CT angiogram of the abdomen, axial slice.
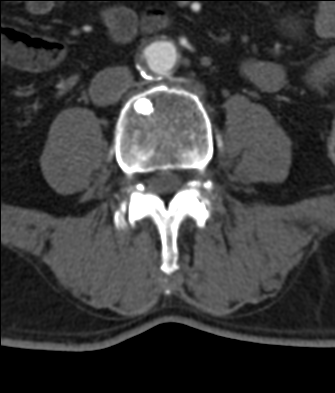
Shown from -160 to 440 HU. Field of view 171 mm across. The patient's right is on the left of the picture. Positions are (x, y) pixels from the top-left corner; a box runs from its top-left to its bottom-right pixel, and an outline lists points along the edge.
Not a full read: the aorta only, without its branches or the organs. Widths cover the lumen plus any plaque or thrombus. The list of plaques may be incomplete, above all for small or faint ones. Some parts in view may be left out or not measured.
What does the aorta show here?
Abdominal aorta: outline (153, 34) (168, 35) (176, 42) (180, 50) (180, 62) (176, 70) (163, 79) (143, 78) (136, 69) (136, 51) (140, 43)
- finding: no aneurysm, dissection or stenosis
- size: measuring 25 by 23 mm
- patent lumen: outline (160, 41) (171, 42) (176, 53) (175, 63) (164, 74) (154, 72) (144, 56) (144, 50) (148, 46) (153, 42), about 280 HU
- non-calcified wall material: outline (153, 34) (160, 34) (161, 40) (153, 41) (148, 45) (143, 50) (143, 56) (146, 58) (149, 69) (156, 75) (154, 77) (136, 62) (136, 51) (140, 43), along the right anterior wall
- wall calcification: (143, 74), on the right posterior side